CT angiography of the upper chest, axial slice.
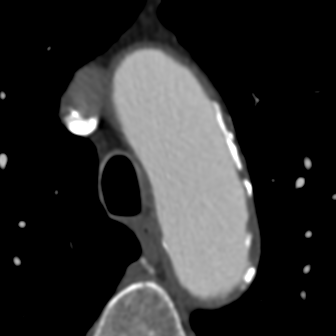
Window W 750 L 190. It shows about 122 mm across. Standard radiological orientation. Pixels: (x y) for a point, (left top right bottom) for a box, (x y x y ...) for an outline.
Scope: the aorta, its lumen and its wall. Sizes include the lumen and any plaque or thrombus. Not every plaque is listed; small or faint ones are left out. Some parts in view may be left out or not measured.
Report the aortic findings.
Aortic arch (114 49 258 297): mildly dilated, seen along its length, about 35 mm in width. Lumen: about 320 HU. Non-calcified wall material: (252 220). Wall calcification: (233 149); (247 242); (248 186); (251 271).